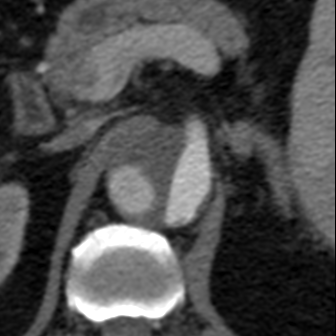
Axial CT angiogram image of the abdomen.
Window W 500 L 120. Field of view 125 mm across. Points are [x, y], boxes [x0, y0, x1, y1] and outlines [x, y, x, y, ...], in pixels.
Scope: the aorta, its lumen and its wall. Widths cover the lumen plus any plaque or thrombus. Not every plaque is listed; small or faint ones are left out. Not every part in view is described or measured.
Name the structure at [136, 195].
False lumen of the abdominal aorta.
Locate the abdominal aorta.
[110, 128, 209, 226].
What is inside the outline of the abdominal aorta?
True lumen: [190, 184], along the left wall. False lumen: outline [124, 166, 135, 169, 150, 185, 153, 197, 148, 208, 126, 211, 115, 202, 117, 196, 110, 188, 112, 175], on the right posterior side, near 160 HU. Non-calcified plaque or thrombus: [154, 153], on the right anterior side.
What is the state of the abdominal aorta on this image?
Dissection.
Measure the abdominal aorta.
Measuring 39 by 35 mm.